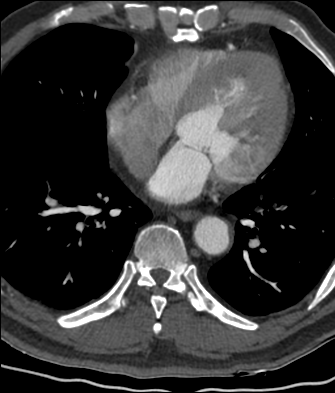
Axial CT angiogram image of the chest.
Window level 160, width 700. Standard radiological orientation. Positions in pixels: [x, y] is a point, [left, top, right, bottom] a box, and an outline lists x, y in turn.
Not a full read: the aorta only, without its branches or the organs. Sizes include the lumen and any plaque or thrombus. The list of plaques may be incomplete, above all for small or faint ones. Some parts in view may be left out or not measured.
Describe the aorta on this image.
Descending aorta outline [208, 219, 222, 220, 230, 228, 231, 241, 224, 251, 208, 253, 199, 246, 195, 232, 202, 220]: not aneurysmal, dissected or narrowed. Non-calcified plaque or thrombus: [229, 232], on the left side.